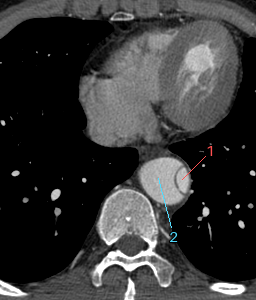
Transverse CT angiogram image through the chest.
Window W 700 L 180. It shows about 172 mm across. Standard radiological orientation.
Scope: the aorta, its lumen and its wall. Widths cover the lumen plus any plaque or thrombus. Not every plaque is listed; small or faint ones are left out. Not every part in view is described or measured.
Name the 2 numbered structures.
1. True lumen of the descending aorta.
2. False lumen of the descending aorta.
Dissection of the descending aorta.